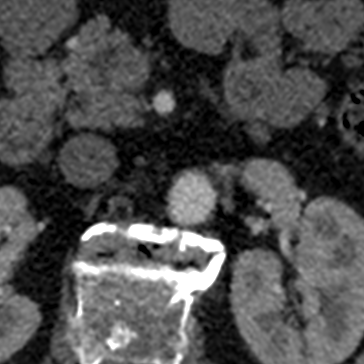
Transverse CT angiography image through the abdomen.
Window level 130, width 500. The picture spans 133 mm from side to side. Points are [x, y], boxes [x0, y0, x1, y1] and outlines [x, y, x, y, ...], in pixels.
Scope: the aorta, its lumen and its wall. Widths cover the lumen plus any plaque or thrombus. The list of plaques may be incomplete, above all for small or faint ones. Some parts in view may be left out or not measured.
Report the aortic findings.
Abdominal aorta outline [186, 175, 201, 177, 212, 190, 212, 207, 197, 222, 181, 222, 171, 212, 173, 188]: not aneurysmal, dissected or narrowed, 18 x 15 mm. Contrast-filled lumen: about 200 HU.